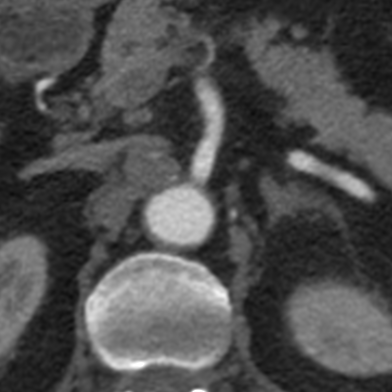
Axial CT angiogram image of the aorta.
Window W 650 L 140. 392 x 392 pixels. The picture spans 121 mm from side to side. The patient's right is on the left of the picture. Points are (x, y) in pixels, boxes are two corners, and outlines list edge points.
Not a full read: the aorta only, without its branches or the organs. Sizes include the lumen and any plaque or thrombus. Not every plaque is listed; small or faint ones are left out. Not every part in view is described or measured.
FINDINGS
Aorta (144, 185)-(213, 249): no aneurysm, dissection or stenosis, about 21 mm across.
Impression:
No aneurysm, dissection or stenosis here.